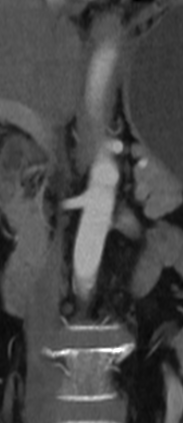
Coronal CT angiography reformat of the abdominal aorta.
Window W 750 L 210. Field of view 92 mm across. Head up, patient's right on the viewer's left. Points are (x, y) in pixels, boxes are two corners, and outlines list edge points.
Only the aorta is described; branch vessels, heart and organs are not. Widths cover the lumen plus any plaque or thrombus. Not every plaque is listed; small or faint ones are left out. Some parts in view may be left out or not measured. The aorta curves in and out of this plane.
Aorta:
Aorta from the diaphragm to the abdominal part outline (105, 42) (112, 42) (116, 54) (101, 100) (101, 129) (115, 152) (117, 180) (111, 222) (89, 282) (94, 285) (82, 286) (73, 254) (98, 154) (95, 147) (106, 141) (87, 137) (83, 119) (89, 105) (91, 62): single lumen, without aneurysm or stenosis, only partly in this plane. Non-calcified wall material: (94, 127), about 110 HU.
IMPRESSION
No aneurysm, dissection or stenosis here. Atherosclerosis, with non-calcified plaque or thrombus.